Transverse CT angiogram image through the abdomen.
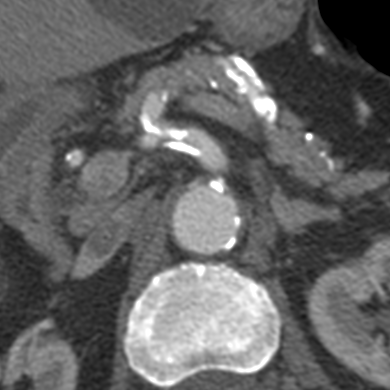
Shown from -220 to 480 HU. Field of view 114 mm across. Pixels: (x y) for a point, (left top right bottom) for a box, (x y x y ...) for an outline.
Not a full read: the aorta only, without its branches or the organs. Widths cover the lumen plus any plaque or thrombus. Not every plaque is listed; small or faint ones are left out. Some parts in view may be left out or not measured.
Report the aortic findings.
[{"segment": "abdominal aorta", "location": "(173 179 239 251)", "finding": "single lumen, without aneurysm or stenosis", "size": "21 x 20 mm", "patent lumen": "near 250 HU", "calcified plaque": "(217 186), along the anterior wall; (230 244), along the left posterior wall; (237 220), on the left side"}]